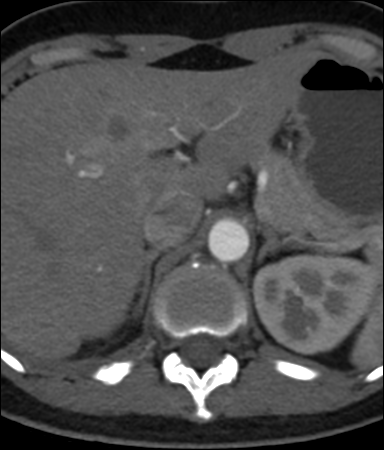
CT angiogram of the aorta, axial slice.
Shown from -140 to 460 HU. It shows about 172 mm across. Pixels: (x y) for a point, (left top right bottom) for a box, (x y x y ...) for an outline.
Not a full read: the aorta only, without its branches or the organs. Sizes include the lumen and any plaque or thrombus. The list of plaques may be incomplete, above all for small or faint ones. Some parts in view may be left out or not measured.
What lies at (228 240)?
Patent lumen of the aorta.
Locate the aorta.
Outline (219 221 234 222 245 231 246 248 239 257 219 258 210 248 210 233).
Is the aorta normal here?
Unremarkable.
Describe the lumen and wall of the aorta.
Patent lumen: about 310 HU.
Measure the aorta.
Measuring 18 by 16 mm.